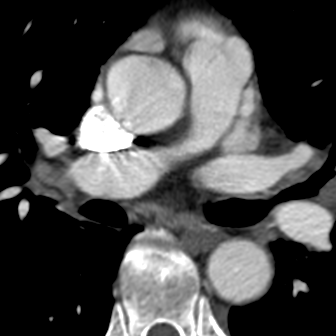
Transverse CT angiography image through the chest.
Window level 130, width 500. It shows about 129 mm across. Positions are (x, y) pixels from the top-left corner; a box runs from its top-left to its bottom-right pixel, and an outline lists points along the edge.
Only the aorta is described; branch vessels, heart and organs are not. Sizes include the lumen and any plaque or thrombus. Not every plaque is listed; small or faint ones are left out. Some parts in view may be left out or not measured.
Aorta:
Proximal ascending aorta (100, 47)-(186, 133): not aneurysmal, dissected or narrowed, 34 x 32 mm. Patent lumen: about 240 HU. Non-calcified wall material: (103, 75), on the right side, near 60 HU.
Descending thoracic aorta (210, 242)-(266, 299): single lumen, without aneurysm or stenosis, diameter about 22 mm. Patent lumen: near 240 HU.
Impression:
No aneurysm, dissection or stenosis here. Atherosclerosis, with non-calcified plaque or thrombus.